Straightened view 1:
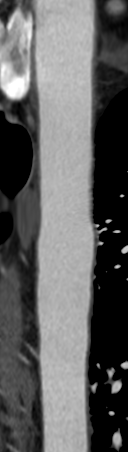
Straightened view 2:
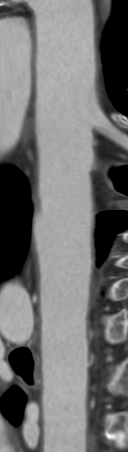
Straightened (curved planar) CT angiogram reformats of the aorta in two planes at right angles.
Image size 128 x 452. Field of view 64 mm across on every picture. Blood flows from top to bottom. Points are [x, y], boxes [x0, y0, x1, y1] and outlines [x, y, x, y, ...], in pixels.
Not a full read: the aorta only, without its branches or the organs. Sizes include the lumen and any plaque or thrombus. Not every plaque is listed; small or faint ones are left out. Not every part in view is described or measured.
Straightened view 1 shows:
Aorta from the ascending part to the descending thoracic part [36, 0, 92, 451]: no aneurysm, dissection or stenosis, up to about 28 mm wide on this picture.
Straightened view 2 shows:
Aorta from the ascending part to the descending thoracic part [28, 0, 99, 451]: not aneurysmal, dissected or narrowed, up to about 29 mm wide on this picture. Non-calcified wall material: [90, 303].
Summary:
No aneurysm, dissection or stenosis here. Atherosclerosis, with non-calcified plaque or thrombus.